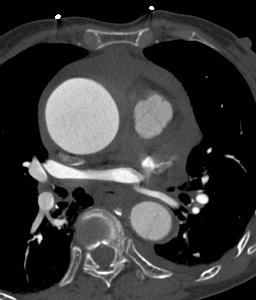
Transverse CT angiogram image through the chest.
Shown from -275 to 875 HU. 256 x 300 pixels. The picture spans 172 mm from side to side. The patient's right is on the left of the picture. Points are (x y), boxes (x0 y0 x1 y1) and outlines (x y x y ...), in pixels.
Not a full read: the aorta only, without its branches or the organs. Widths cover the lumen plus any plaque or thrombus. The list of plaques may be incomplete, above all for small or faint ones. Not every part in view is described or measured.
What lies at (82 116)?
Patent lumen of the proximal ascending aorta.
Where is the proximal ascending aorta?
(44 77 119 154).
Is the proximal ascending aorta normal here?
Aneurysmal.
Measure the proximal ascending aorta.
53 x 51 mm.
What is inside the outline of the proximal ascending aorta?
Patent lumen: near 590 HU.
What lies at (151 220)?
Patent lumen of the descending thoracic aorta.
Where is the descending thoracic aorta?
(129 200 171 240).
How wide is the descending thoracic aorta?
30 x 27 mm.
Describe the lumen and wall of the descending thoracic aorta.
Patent lumen: about 480 HU.
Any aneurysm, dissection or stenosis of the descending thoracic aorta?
Single lumen, without aneurysm or stenosis.